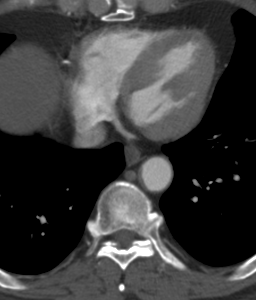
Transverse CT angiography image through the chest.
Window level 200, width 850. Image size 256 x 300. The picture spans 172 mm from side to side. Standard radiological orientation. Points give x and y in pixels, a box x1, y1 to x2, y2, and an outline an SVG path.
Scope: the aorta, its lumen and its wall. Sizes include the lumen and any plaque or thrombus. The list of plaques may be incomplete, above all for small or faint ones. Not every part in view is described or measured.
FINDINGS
Descending aorta x1=138 y1=153 x2=170 y2=191: not aneurysmal, dissected or narrowed, measuring 26 by 21 mm.
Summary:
No aneurysm, dissection or stenosis here.